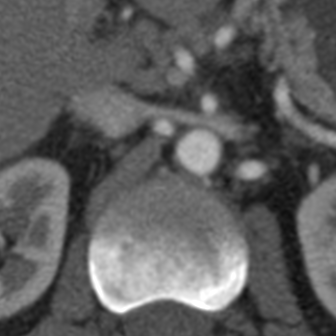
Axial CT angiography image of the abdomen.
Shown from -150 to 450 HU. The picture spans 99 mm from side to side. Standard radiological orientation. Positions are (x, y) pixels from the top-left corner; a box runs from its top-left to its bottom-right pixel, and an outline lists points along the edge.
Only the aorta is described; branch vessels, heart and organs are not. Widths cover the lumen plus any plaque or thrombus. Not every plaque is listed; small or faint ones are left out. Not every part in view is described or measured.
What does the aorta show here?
Abdominal aorta (179, 132)-(217, 172): single lumen, without aneurysm or stenosis, about 12 mm across. Contrast-filled lumen: about 270 HU.